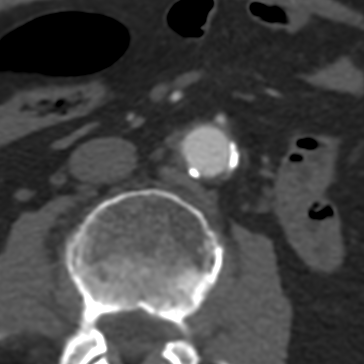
Axial CT angiogram image of the abdomen.
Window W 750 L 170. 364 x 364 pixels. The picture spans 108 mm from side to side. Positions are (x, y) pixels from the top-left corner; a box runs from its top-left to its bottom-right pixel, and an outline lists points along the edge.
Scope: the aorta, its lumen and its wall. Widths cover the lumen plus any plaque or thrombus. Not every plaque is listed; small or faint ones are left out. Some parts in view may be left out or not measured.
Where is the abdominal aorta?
(184, 127)-(239, 176).
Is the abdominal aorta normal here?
Not aneurysmal, dissected or narrowed.
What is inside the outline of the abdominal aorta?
Lumen: about 280 HU. Calcified plaque: (193, 172), along the right posterior wall; (234, 159), on the left side.
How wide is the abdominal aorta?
17 x 14 mm.